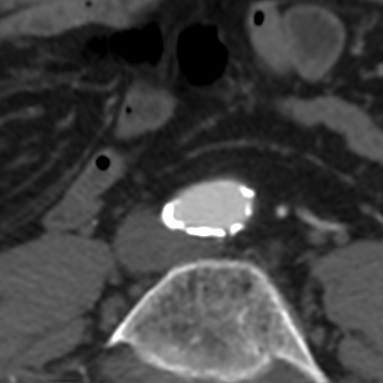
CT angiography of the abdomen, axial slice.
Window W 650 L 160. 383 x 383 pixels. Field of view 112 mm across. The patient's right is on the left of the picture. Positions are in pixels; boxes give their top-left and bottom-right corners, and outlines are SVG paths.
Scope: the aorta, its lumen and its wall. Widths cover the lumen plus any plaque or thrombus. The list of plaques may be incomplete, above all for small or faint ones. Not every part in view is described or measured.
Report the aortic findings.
[{"segment": "abdominal aorta", "location": "x1=161 y1=179 x2=252 y2=238", "finding": "no aneurysm, dissection or stenosis", "size": "at or near the bifurcation, short axis about 17 mm", "contrast-filled lumen": "outline M213 179H233L237 183L236 189L244 200L243 222H233L227 228L194 226L175 212V196L180 191Z", "wall calcification": "(x=203, y=231), along the right posterior wall; (x=246, y=192), along the left wall"}]